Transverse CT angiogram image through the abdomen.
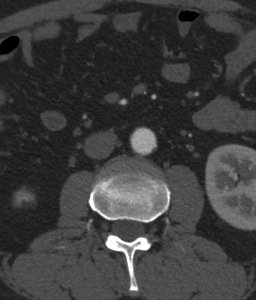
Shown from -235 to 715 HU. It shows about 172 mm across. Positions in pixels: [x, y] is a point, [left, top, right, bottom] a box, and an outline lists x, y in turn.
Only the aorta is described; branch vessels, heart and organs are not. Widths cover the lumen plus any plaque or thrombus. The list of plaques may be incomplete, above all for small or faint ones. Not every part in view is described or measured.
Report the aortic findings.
Abdominal aorta [131, 128, 155, 153]: single lumen, without aneurysm or stenosis, measuring 17 by 16 mm. Contrast-filled lumen: about 360 HU.